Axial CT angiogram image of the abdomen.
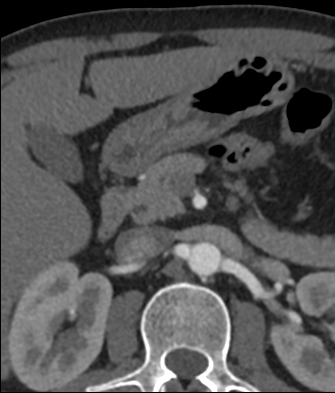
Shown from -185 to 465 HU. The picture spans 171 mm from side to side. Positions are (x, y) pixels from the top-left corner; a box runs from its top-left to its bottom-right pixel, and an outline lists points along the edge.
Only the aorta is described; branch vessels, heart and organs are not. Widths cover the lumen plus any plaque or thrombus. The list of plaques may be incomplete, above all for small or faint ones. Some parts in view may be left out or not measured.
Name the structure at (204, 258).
Lumen of the abdominal aorta.
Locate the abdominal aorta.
Outline (202, 242) (214, 245) (223, 259) (223, 266) (210, 274) (199, 274) (190, 266) (185, 257) (185, 251) (189, 246).
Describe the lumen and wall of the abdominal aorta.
Lumen: near 300 HU.
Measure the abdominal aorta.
Measuring 20 by 16 mm.
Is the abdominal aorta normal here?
No aneurysm, dissection or stenosis.